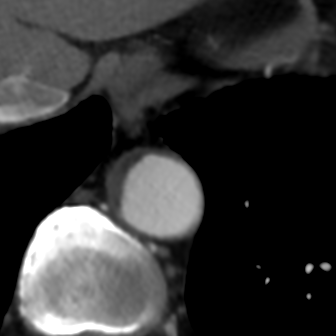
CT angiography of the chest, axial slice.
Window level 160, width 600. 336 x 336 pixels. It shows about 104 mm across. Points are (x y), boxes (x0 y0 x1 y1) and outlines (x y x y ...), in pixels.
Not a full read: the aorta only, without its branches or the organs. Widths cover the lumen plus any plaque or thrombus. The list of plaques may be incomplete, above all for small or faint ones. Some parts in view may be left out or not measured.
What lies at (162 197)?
Lumen of the descending aorta.
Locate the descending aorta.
(110 151 200 235).
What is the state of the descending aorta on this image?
Not aneurysmal, dissected or narrowed.
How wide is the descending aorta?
Measuring 30 by 24 mm.
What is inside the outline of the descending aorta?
Lumen: about 250 HU. Non-calcified wall material: outline (139 151 148 154 128 174 119 211 110 194 112 173 123 158), on the right anterior side.